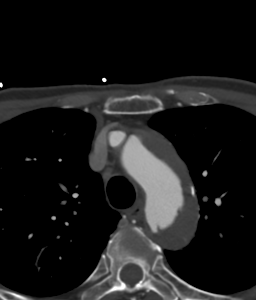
Axial CT angiography image of the upper chest.
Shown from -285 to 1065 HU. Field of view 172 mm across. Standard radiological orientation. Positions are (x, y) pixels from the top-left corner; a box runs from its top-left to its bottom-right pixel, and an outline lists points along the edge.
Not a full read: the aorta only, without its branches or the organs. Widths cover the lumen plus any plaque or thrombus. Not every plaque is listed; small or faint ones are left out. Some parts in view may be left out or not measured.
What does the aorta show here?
Aortic arch outline (133, 129) (147, 130) (168, 140) (174, 146) (178, 158) (192, 182) (197, 203) (195, 230) (190, 241) (181, 247) (164, 247) (151, 240) (145, 224) (146, 194) (143, 188) (122, 165) (120, 149) (109, 143) (108, 134) (111, 131) (127, 132): non-enhancing wall thickening beside the lumen, cut lengthwise, about 35 mm wide. Contrast-filled lumen: outline (130, 135) (138, 137) (141, 143) (157, 158) (163, 161) (176, 174) (180, 181) (183, 204) (181, 208) (177, 210) (177, 214) (171, 224) (162, 229) (158, 227) (156, 232) (151, 230) (146, 220) (146, 194) (143, 188) (126, 171) (121, 162) (121, 151), taking 50% of the vessel's area. Wall thickening: outline (133, 129) (147, 130) (168, 140) (190, 178) (188, 188) (194, 192) (197, 203) (195, 230) (190, 241) (181, 247) (161, 246) (147, 233) (147, 223) (153, 233) (171, 225) (184, 204) (184, 197) (177, 174) (138, 136) (126, 136), near 50 HU. Calcified plaque: (192, 191).